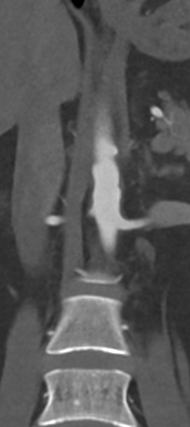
Coronal CT angiogram reformat of the abdominal aorta.
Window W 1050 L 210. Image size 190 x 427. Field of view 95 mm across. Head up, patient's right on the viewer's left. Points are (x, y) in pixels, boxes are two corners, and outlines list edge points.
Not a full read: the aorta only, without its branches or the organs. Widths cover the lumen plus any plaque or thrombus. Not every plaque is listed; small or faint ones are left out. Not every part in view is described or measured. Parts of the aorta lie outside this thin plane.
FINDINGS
Abdominal aorta outline (99, 133) (106, 133) (107, 138) (116, 147) (112, 160) (118, 171) (118, 203) (122, 224) (116, 228) (111, 246) (105, 246) (97, 219) (90, 211) (94, 197) (92, 170) (97, 162) (96, 139): normal, greatest width here about 14 mm.
Conclusion:
Normal aorta here.